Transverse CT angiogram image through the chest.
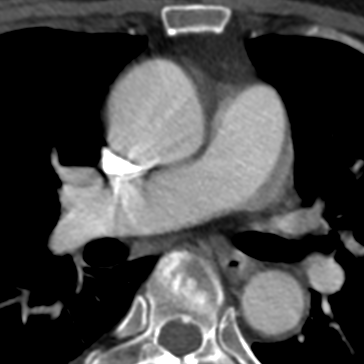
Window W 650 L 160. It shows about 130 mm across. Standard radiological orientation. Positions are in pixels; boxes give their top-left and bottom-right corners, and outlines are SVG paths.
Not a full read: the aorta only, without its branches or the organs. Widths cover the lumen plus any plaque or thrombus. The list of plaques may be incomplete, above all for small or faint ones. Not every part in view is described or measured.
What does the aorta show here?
Ascending aorta outline M157 59L170 61L191 81L202 108L204 134L198 148L175 165L158 163L149 169H140L107 149L111 125L109 107L113 91L124 78L136 67Z: borderline in width, below aneurysm size; no dissection or stenosis, about 35 mm wide, cut at a slant.
Descending thoracic aorta outline M259 272H280L289 276L301 290L303 308L299 320L284 331L267 333L255 327L244 314V289Z: not aneurysmal, dissected or narrowed, diameter about 22 mm.